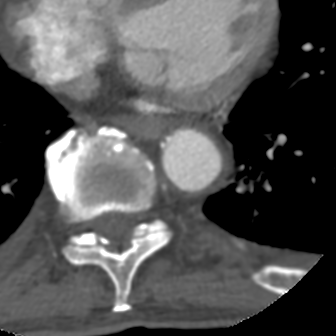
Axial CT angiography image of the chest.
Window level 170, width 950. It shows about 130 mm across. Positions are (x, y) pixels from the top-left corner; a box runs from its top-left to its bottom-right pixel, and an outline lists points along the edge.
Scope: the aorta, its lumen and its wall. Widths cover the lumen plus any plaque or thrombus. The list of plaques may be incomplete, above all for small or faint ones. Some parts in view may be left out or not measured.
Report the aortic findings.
[{"segment": "descending aorta", "location": "outline (177, 131) (210, 132) (226, 148) (228, 171) (223, 181) (210, 192) (188, 194) (177, 188) (167, 176) (163, 167) (161, 140)", "finding": "no aneurysm, dissection or stenosis", "size": "28 x 25 mm", "patent lumen": "(190, 160), about 390 HU", "non-calcified plaque or thrombus": "outline (206, 132) (216, 136) (226, 148) (228, 171) (216, 188) (205, 194) (196, 194) (197, 189) (209, 184) (220, 171) (220, 155) (205, 135), on the left side"}]